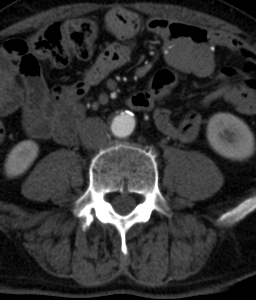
Transverse CT angiogram image through the abdomen.
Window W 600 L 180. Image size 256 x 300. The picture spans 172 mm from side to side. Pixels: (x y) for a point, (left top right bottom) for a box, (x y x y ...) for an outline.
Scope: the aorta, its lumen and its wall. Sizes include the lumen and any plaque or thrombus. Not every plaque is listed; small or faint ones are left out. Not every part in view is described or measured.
FINDINGS
Abdominal aorta outline (116 111 129 111 133 115 134 126 131 132 125 136 117 136 108 131 107 119): no aneurysm, dissection or stenosis, measuring 20 by 17 mm. Patent lumen: (122 125), near 300 HU. Non-calcified plaque or thrombus: outline (115 112 117 114 113 117 109 129 107 127 107 119), on the right side, about 30 HU. Calcified plaque: (130 113), along the left anterior wall.
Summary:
No aneurysm, dissection or stenosis here. Atherosclerosis, with calcified and non-calcified wall material.